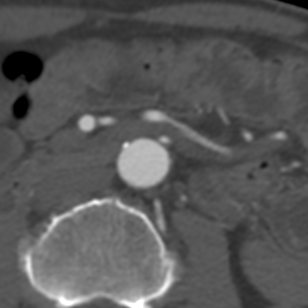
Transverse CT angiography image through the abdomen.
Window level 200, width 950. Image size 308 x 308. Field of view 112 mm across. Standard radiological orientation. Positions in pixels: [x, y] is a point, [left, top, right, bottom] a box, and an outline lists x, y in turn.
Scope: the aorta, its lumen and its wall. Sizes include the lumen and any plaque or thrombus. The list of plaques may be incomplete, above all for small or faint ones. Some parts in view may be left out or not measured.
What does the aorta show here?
Abdominal aorta [119, 140, 166, 183]: not aneurysmal, dissected or narrowed, 18 x 16 mm. Contrast-filled lumen: about 410 HU. Wall calcification: [125, 145], along the right anterior wall.